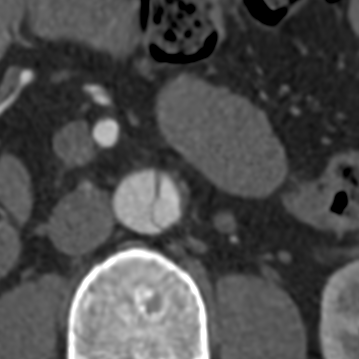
Transverse CT angiogram image through the abdomen.
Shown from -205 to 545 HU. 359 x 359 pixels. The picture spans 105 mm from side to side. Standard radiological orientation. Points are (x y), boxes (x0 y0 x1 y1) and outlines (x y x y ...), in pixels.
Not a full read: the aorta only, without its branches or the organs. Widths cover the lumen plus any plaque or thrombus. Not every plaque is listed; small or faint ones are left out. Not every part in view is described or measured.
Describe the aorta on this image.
Abdominal aorta (115 172 178 231): dissection, with two lumens, diameter about 18 mm. True lumen: outline (163 177 178 193 178 217 166 226 154 221 154 204 161 193), along the left wall, near 300 HU. False lumen: outline (143 172 152 172 155 179 151 218 155 231 134 229 115 210 119 186), on the right side, near 280 HU.